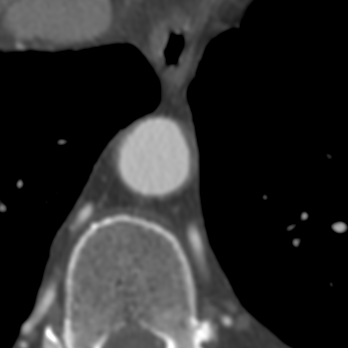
Transverse CT angiography image through the chest.
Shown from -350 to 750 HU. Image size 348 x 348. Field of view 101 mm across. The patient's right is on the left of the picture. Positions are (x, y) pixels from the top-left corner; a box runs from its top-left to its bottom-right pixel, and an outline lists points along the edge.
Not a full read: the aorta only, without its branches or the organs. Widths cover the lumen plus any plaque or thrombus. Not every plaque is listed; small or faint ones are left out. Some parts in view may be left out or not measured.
Aorta:
Descending aorta (121, 120)-(187, 193): single lumen, without aneurysm or stenosis, measuring 22 by 20 mm. Lumen: near 430 HU.
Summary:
No aneurysm, dissection or stenosis here.